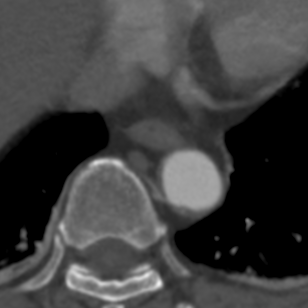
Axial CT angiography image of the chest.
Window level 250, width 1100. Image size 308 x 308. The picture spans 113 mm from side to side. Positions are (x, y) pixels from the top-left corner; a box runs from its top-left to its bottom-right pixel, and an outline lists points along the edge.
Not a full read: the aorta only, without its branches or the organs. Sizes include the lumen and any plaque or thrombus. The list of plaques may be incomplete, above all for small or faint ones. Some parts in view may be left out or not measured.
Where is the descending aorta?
Outline (182, 150) (204, 154) (219, 175) (219, 198) (207, 208) (176, 206) (167, 198) (163, 187) (163, 166) (175, 152).
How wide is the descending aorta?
About 22 mm across.
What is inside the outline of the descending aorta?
Contrast-filled lumen: near 400 HU.
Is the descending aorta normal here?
No aneurysm, dissection or stenosis.